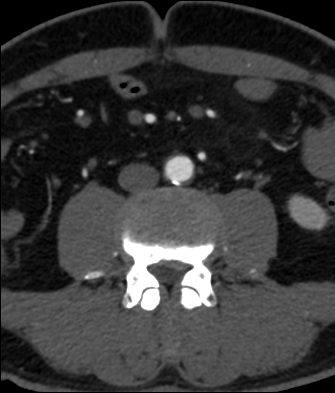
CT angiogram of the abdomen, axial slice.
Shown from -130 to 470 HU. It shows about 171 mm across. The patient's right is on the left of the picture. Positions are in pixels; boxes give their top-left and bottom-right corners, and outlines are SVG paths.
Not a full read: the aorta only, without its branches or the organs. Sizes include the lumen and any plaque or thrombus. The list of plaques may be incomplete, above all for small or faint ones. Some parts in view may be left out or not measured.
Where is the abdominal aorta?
x1=165 y1=155 x2=194 y2=184.
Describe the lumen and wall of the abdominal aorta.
Patent lumen: (x=181, y=167), near 330 HU. Wall calcification: (x=175, y=182), along the right posterior wall.
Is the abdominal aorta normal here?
Not aneurysmal, dissected or narrowed.
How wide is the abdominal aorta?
About 15 mm across.